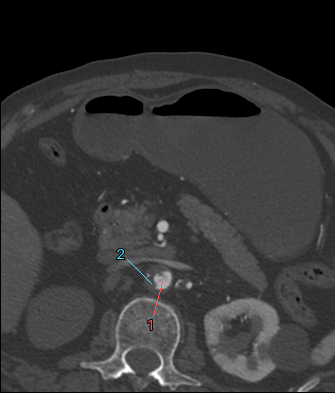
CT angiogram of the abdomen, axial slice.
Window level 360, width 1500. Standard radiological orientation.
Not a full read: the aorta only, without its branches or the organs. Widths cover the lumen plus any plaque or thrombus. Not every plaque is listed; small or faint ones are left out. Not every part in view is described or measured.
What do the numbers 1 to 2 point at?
1. Lumen of the abdominal aorta.
2. Wall thickening in the abdominal aorta.
Non-enhancing wall thickening of the abdominal aorta.